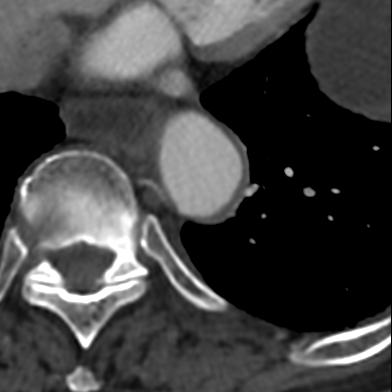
Axial CT angiogram image of the chest.
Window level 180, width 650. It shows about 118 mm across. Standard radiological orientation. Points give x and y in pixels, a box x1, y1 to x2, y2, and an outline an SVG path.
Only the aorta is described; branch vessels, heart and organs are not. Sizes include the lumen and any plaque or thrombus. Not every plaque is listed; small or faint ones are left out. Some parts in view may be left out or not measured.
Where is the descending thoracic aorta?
x1=161 y1=115 x2=245 y2=218.
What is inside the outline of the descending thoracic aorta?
Patent lumen: about 270 HU. Non-calcified wall material: outline M241 178L245 186L236 206L226 216L213 218L211 214L230 198Z, along the left posterior wall.
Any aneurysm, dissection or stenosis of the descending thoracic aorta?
Single lumen, without aneurysm or stenosis.
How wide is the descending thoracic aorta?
Short axis about 24 mm (oblique cut).